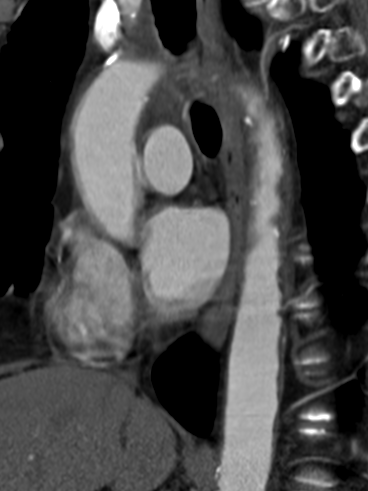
Oblique sagittal (candy-cane) CT angiography reformat of the thoracic aorta.
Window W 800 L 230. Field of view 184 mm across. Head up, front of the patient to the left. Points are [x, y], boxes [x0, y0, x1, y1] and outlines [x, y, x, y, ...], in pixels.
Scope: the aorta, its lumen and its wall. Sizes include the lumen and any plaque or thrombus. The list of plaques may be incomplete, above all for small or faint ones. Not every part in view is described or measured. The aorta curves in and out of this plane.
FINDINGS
Ascending aorta [74, 54, 156, 238]: no aneurysm, dissection or stenosis, greatest width here about 29 mm. Calcified plaque: [110, 60].
Aorta from the descending thoracic part to the diaphragm outline [262, 117, 283, 130, 283, 158, 289, 163, 289, 293, 279, 317, 279, 333, 286, 337, 283, 383, 264, 488, 219, 490, 214, 474, 226, 442, 226, 357, 242, 305, 242, 262, 255, 208, 248, 205, 252, 165, 261, 163, 251, 160, 258, 133, 252, 122]: single lumen, without aneurysm or stenosis, up to about 27 mm wide on this picture. Lumen: outline [268, 121, 273, 124, 281, 170, 273, 188, 277, 211, 268, 220, 277, 232, 276, 316, 280, 320, 270, 458, 265, 480, 258, 485, 261, 490, 221, 490, 230, 357, 248, 255, 258, 243, 258, 207, 253, 203, 262, 185, 258, 135], near 350 HU. Non-calcified plaque or thrombus: [278, 134]; [280, 347]; [283, 193].
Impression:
No aneurysm, dissection or stenosis here. Atherosclerosis, with calcified plaque and non-calcified plaque or thrombus.